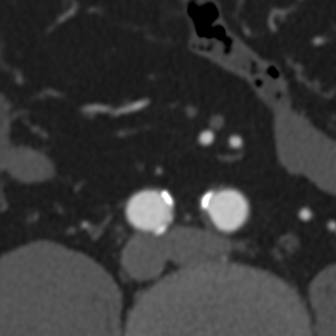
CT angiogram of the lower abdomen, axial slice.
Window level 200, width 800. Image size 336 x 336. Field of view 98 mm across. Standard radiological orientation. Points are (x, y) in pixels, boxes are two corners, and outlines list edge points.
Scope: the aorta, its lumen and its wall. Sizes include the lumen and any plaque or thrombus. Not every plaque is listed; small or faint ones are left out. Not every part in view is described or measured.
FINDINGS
Right iliac artery (148, 195): no dissection or stenosis seen.
Left iliac artery (230, 196): no dissection or stenosis seen.
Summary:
No dissection or stenosis here.